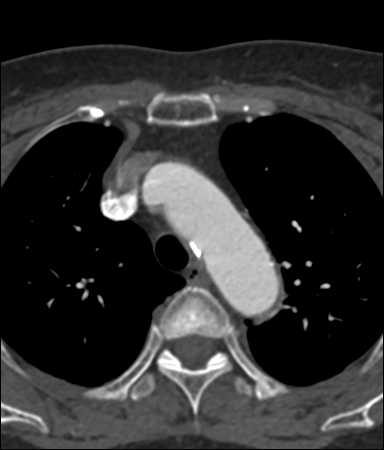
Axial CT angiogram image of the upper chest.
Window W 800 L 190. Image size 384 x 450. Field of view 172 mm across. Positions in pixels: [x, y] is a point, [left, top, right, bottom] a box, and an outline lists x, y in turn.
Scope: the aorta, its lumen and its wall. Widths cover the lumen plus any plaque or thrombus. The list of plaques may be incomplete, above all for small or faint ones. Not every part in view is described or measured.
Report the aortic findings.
[{"segment": "aortic arch", "location": "outline [159, 164, 186, 165, 208, 179, 228, 199, 276, 262, 278, 291, 275, 300, 262, 312, 245, 314, 224, 296, 207, 267, 198, 260, 185, 238, 171, 224, 164, 208, 152, 200, 149, 171]", "finding": "single lumen, without aneurysm or stenosis", "size": "seen along its length, about 27 mm in width", "lumen": "near 380 HU", "calcified plaque": "[197, 252]"}]